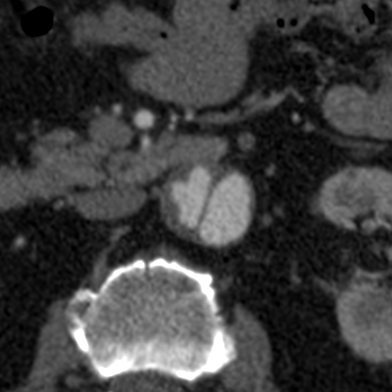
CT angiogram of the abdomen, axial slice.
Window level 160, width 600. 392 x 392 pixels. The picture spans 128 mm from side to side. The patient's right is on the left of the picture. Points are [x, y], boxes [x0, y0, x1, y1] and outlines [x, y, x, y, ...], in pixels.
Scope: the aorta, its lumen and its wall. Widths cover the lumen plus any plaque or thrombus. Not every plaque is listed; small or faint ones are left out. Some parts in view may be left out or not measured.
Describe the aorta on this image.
Abdominal aorta outline [193, 161, 216, 163, 236, 173, 247, 186, 245, 228, 227, 242, 189, 238, 172, 225, 166, 213, 164, 190, 170, 176]: dissection, with two lumens, diameter about 28 mm. True lumen: outline [195, 167, 205, 169, 210, 178, 198, 221, 195, 226, 189, 226, 180, 221, 180, 206, 172, 195, 172, 185, 185, 184], on the right anterior side, near 230 HU. False lumen: [227, 213], along the left posterior wall, near 230 HU. Non-calcified plaque or thrombus: [174, 213], along the right posterior wall; [182, 174], on the right anterior side; [218, 173], on the anterior side.